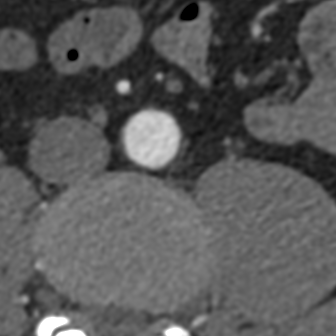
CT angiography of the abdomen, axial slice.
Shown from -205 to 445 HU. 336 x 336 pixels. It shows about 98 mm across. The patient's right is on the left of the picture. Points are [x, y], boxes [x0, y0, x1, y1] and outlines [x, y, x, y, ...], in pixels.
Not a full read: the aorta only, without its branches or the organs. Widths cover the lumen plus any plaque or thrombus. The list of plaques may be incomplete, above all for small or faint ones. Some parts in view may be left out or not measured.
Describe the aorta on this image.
Abdominal aorta outline [144, 111, 165, 113, 177, 128, 177, 148, 160, 165, 139, 163, 127, 151, 127, 125]: not aneurysmal, dissected or narrowed, diameter about 16 mm. Patent lumen: near 290 HU.